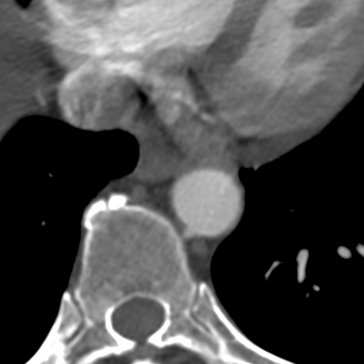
CT angiogram of the chest, axial slice.
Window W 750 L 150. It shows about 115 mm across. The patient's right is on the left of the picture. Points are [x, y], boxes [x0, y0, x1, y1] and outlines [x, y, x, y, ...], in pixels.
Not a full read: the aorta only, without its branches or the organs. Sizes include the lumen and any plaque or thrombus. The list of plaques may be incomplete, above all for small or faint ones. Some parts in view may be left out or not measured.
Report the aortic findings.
Descending thoracic aorta [174, 168, 238, 235]: unremarkable, 22 x 20 mm.